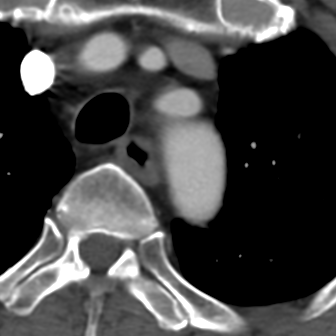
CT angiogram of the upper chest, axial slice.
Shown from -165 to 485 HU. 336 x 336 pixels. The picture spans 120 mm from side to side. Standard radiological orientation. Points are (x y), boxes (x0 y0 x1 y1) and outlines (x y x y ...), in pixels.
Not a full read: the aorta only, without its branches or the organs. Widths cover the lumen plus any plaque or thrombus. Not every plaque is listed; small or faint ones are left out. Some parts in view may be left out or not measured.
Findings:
Aortic arch (163 105 224 220): not aneurysmal, dissected or narrowed, cut lengthwise, about 21 mm wide.
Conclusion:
No aneurysm, dissection or stenosis here.